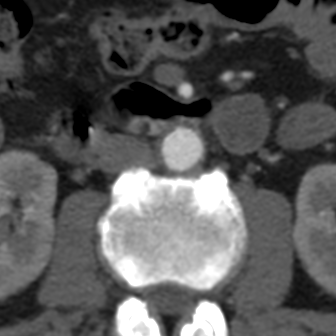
Axial CT angiography image of the abdomen.
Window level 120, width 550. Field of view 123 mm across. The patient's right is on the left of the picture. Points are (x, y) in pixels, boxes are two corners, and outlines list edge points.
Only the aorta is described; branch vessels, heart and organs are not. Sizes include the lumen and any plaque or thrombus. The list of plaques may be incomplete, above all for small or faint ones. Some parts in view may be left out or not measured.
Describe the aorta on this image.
Abdominal aorta (159, 128)-(204, 173): single lumen, without aneurysm or stenosis, diameter about 17 mm. Contrast-filled lumen: near 250 HU.